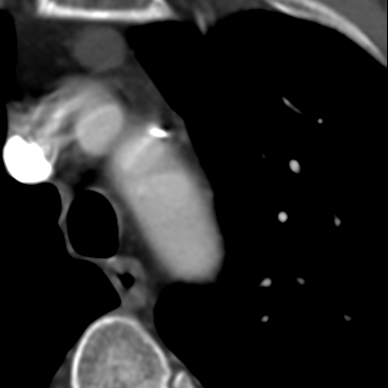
Transverse CT angiography image through the upper chest.
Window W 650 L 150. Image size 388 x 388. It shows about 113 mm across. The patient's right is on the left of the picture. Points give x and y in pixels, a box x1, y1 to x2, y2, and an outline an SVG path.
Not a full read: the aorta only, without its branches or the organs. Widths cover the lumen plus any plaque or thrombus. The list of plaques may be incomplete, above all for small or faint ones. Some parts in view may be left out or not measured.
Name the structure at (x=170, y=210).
Lumen of the aortic arch.
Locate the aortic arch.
Outline M147 118L161 123L164 159L187 177L203 213L212 250L210 264L200 274H184L162 254L132 206L116 169L119 146Z.
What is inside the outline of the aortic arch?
Lumen: near 240 HU. Calcified plaque: (x=159, y=133).
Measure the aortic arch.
Cut off-center by this plane.
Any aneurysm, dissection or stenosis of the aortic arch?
Single lumen, without aneurysm or stenosis.